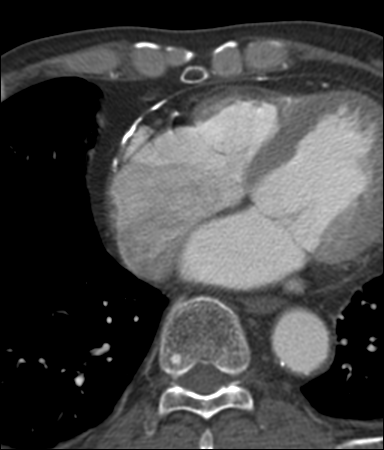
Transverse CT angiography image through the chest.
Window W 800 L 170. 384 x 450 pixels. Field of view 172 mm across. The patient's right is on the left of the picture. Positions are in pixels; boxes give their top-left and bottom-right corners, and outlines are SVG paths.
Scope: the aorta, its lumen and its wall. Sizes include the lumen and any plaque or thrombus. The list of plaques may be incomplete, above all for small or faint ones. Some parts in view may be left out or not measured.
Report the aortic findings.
Descending thoracic aorta x1=269 y1=306 x2=335 y2=375: wider than usual, measuring 32 by 30 mm. Contrast-filled lumen: outline M291 311H304L314 315L326 332V357L308 372L294 371L281 360L273 347L276 326L281 318Z, about 300 HU. Non-calcified plaque or thrombus: (x=275, y=358), on the right posterior side; (x=287, y=370), on the right posterior side; outline M303 306L318 309L332 324L335 336L330 361L315 374H312V371L327 357L329 332L323 323L314 314L305 311Z, on the left side. Wall calcification: (x=282, y=363), along the right posterior wall.